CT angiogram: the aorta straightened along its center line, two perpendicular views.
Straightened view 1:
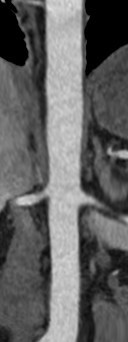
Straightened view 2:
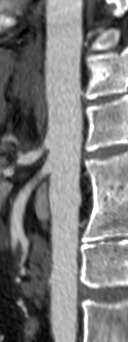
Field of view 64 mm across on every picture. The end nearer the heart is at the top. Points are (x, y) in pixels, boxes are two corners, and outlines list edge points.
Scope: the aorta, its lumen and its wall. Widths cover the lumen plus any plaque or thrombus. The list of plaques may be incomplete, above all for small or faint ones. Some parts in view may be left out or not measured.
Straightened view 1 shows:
Aorta from the descending thoracic part to the abdominal part: (39, 0)-(84, 341)
- finding: no aneurysm, dissection or stenosis
- size: greatest width here about 18 mm
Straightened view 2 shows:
Aorta from the descending thoracic part to the abdominal part: (44, 0)-(84, 341)
- finding: single lumen, without aneurysm or stenosis
- size: greatest width here about 18 mm
Summary:
No aneurysm, dissection or stenosis here.